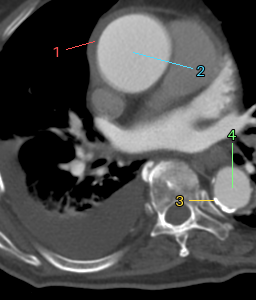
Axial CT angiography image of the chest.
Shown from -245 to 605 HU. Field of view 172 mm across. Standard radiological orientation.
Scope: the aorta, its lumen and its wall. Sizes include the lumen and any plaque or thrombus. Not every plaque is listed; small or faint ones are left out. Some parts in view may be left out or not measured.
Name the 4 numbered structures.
1. Non-calcified wall material in the ascending aorta.
2. Patent lumen of the ascending aorta.
3. Calcified plaque in the descending aorta.
4. Patent lumen of the descending aorta.
Aneurysm of the ascending aorta. Calcified plaque and non-calcified plaque or thrombus.